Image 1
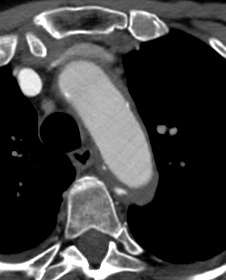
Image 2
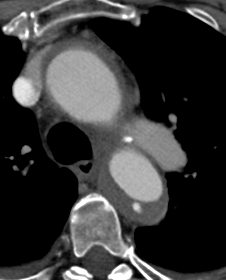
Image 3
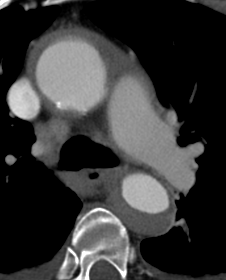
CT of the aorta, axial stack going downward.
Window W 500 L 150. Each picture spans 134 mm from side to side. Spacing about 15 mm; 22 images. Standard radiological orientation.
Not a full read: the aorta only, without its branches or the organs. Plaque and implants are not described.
Images 1-3 pass through the ascending aorta, aortic arch and descending aorta.
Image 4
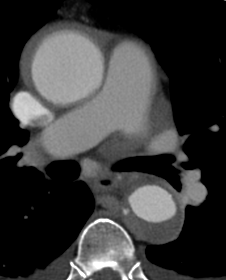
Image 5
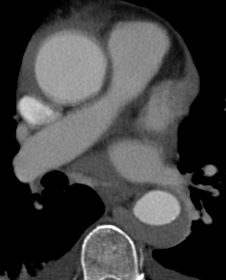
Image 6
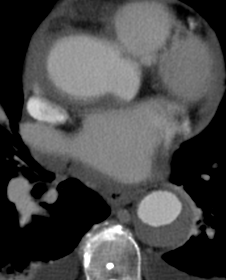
Images 4-6 pass through the ascending aorta and descending aorta.
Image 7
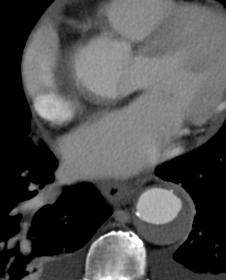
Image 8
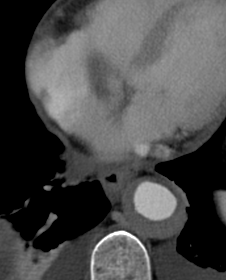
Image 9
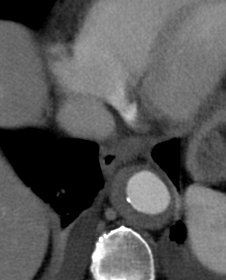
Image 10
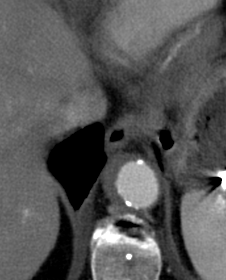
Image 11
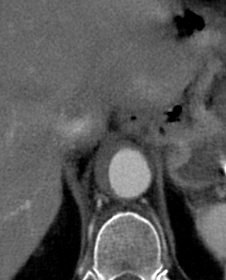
Images 7 to 11: proximal ascending aorta and descending aorta.
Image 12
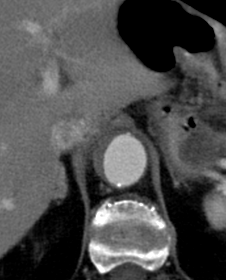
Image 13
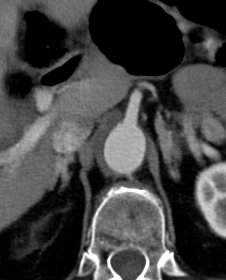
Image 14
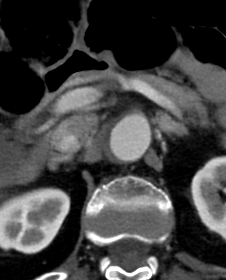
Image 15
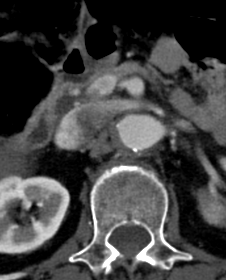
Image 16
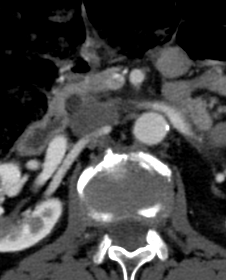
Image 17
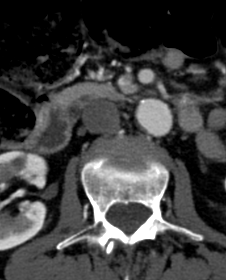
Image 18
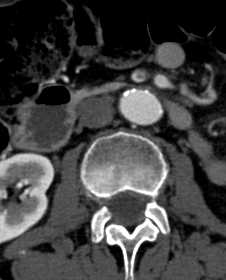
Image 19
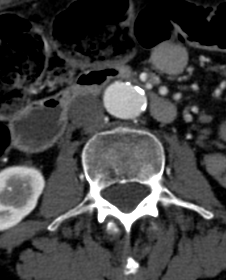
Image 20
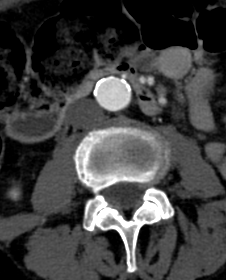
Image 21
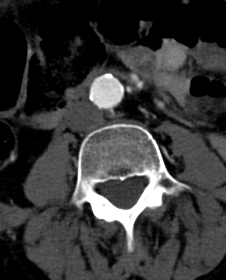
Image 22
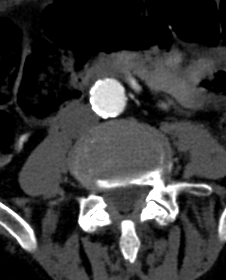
Images 17-22 pass through the abdominal aorta.
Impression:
This is an arterial-phase CT angiogram. Taken as a whole, the scan shows an untreated aortic dissection.